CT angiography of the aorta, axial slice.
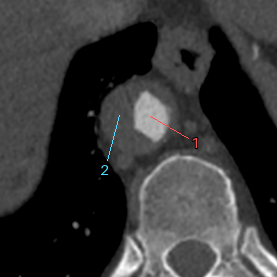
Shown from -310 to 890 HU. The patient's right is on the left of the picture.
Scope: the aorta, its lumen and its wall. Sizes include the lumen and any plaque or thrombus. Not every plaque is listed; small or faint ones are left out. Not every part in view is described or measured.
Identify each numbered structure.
1. True lumen of the aorta.
2. False lumen of the aorta.
Dissection of the aorta.